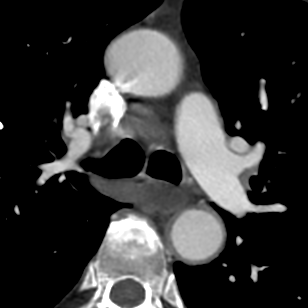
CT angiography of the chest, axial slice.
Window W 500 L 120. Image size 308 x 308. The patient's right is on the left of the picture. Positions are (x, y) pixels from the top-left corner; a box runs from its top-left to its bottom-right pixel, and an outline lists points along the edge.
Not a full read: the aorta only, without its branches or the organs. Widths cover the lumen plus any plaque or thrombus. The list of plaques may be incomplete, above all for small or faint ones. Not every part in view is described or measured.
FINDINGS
Ascending aorta (110, 31)-(178, 95): not aneurysmal, dissected or narrowed.
Descending aorta (168, 205)-(227, 263): not aneurysmal, dissected or narrowed. Lumen: outline (190, 210) (201, 210) (209, 214) (221, 230) (221, 240) (217, 248) (205, 258) (186, 258) (174, 246) (174, 224), near 230 HU. Non-calcified plaque or thrombus: (214, 214), on the left anterior side.
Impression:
No aneurysm, dissection or stenosis here. Atherosclerosis, with non-calcified plaque or thrombus.